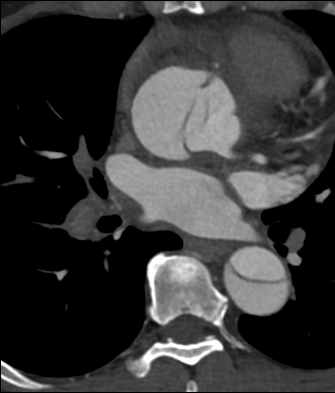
Transverse CT angiography image through the chest.
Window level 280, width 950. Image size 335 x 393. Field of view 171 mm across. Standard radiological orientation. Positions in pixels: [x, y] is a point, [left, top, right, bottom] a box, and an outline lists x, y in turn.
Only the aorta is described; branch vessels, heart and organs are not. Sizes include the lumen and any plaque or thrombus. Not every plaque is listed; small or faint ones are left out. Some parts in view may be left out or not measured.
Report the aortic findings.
Proximal ascending aorta outline [170, 67, 205, 72, 208, 76, 219, 79, 227, 88, 233, 101, 233, 112, 239, 122, 239, 135, 226, 154, 219, 154, 213, 150, 194, 150, 182, 159, 166, 158, 145, 147, 136, 134, 132, 122, 132, 106, 136, 95, 152, 76]: dissection, with two lumens, measuring 56 by 47 mm. True lumen: outline [215, 77, 227, 88, 233, 101, 232, 114, 239, 122, 239, 135, 226, 154, 205, 149, 190, 150, 178, 131, 180, 128, 186, 127, 191, 104, 201, 89, 206, 88], on the left side. False lumen: outline [170, 67, 206, 73, 205, 80, 198, 88, 200, 91, 192, 100, 189, 109, 185, 111, 181, 127, 177, 131, 183, 140, 182, 147, 187, 154, 182, 159, 166, 158, 145, 147, 132, 122, 132, 106, 140, 88, 152, 76], along the right wall, about 380 HU.
Descending aorta outline [248, 246, 265, 249, 274, 254, 281, 262, 287, 282, 287, 292, 283, 303, 274, 311, 268, 313, 245, 311, 236, 303, 228, 290, 225, 282, 227, 264, 234, 253]: dissected, with a true and a false lumen, 36 x 31 mm. True lumen: [255, 263], along the anterior wall, near 410 HU. False lumen: [259, 298], on the posterior side, about 370 HU.
Stanford type A dissection, since it involves the ascending aorta.